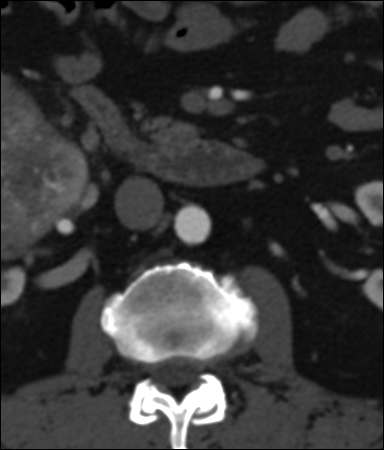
CT angiogram of the abdomen, axial slice.
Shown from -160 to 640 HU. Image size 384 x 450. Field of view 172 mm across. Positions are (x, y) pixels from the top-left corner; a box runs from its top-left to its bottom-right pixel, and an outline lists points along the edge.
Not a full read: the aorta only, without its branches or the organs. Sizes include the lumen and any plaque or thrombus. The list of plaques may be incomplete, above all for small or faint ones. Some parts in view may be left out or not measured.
Aorta:
Abdominal aorta outline (186, 207) (197, 207) (209, 221) (207, 233) (198, 242) (188, 242) (177, 233) (176, 217): not aneurysmal, dissected or narrowed, about 16 mm across.
IMPRESSION
No aneurysm, dissection or stenosis here.